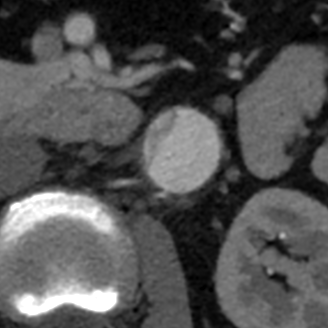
Transverse CT angiography image through the abdomen.
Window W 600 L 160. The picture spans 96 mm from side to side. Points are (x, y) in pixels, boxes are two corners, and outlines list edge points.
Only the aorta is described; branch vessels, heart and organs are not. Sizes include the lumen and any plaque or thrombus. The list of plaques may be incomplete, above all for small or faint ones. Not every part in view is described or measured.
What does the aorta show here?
Abdominal aorta outline (176, 108) (197, 110) (216, 125) (218, 136) (218, 164) (199, 185) (186, 192) (167, 192) (145, 170) (143, 143) (150, 125): dissection, with two lumens, diameter about 24 mm. True lumen: outline (167, 112) (171, 115) (170, 127) (154, 131) (151, 157) (147, 159) (143, 143) (150, 125), along the right anterior wall, about 180 HU. False lumen: (185, 155), about 230 HU.